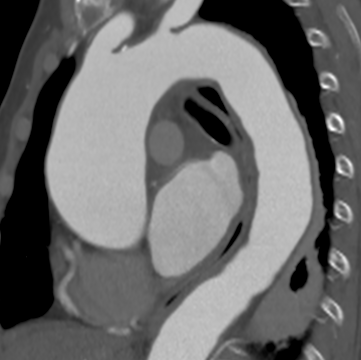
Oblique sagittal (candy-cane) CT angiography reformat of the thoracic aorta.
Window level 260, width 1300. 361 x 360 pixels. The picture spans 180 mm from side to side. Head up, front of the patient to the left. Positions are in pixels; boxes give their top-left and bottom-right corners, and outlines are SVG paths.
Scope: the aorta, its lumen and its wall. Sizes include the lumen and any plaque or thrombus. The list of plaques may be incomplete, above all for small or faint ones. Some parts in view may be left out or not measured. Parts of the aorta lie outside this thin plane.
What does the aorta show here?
Aorta from the ascending part to the arch outline M189 26H193V80H176L169 85L153 104L144 129V217H63L50 191L47 157L61 106L85 58L107 51L118 53L125 47L121 43L137 46L156 33H180Z: aneurysmal, up to about 48 mm wide on this picture.
Aorta from the arch to the diaphragm outline M199 23L223 28L256 48L298 126L307 131L302 139L310 216L292 248L296 252L219 333L205 359H148L183 298L219 276L248 245L258 204L252 137L221 87L194 80Z: not aneurysmal, dissected or narrowed, greatest width here about 26 mm.